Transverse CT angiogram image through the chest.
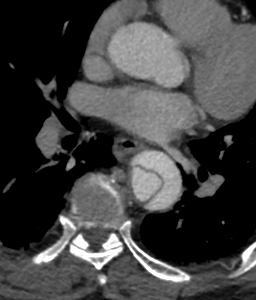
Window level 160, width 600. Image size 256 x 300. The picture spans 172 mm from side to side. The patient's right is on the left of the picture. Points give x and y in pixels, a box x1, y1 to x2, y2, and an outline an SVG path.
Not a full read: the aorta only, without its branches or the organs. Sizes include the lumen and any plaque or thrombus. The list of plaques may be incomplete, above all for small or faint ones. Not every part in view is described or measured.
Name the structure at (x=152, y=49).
Contrast-filled lumen of the proximal ascending aorta.
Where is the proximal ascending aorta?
x1=109 y1=24 x2=182 y2=85.
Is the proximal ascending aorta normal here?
Single lumen, without aneurysm or stenosis.
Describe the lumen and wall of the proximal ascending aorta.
Contrast-filled lumen: near 230 HU.
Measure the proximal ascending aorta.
About 34 mm wide, cut at a slant.
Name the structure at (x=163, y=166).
False lumen of the descending aorta.
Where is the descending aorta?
x1=126 y1=151 x2=180 y2=208.
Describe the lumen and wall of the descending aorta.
True lumen: outline M134 167H138L146 173H153L160 180L158 188L148 198L143 200L136 196L132 186Z, on the right posterior side. False lumen: (x=163, y=166), along the left anterior wall, near 270 HU. Non-calcified wall material: outline M131 166L133 196L126 185V175Z, along the right wall, near 80 HU.
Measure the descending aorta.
About 37 mm across.
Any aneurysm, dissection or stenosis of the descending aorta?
Dissection, with two lumens.
The ascending aorta is spared here and on the rest of the scan: Stanford type B.